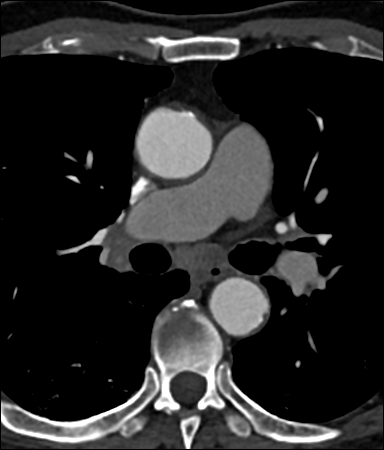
Transverse CT angiography image through the chest.
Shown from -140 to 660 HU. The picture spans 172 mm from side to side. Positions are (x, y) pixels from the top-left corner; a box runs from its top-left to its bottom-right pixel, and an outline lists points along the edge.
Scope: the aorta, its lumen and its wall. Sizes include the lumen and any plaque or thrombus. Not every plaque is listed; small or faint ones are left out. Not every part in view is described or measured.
Aorta:
Ascending aorta (137, 110)-(210, 177): single lumen, without aneurysm or stenosis, about 32 mm across. Calcified plaque: (190, 114), along the left anterior wall.
Descending thoracic aorta (210, 278)-(266, 333): not aneurysmal, dissected or narrowed, about 25 mm across. Patent lumen: about 370 HU. Calcified plaque: (260, 319), along the left posterior wall.
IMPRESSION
No aneurysm, dissection or stenosis here. Atherosclerosis, with aortic wall calcification.